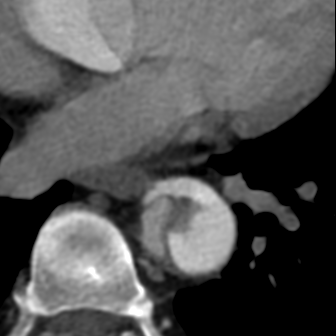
Transverse CT angiography image through the chest.
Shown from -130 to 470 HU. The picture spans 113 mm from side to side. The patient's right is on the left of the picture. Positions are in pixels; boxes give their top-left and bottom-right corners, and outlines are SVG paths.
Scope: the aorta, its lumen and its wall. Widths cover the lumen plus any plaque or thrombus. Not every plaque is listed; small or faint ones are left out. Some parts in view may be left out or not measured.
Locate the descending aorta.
Outline M179 177L196 179L210 187L233 216V244L217 268L205 272H174L158 264L146 248V196L159 181Z.
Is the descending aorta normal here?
Dissected, with a true and a false lumen.
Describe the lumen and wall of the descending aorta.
True lumen: (x=152, y=226), on the right side. False lumen: (x=208, y=238), on the left side, near 300 HU. Non-calcified plaque or thrombus: outline M153 253H169L177 270H168L158 264L152 258Z, on the right posterior side; outline M168 195L188 197L192 205L185 226L169 230L165 241H161L160 224L170 210Z, on the right anterior side.
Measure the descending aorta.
Diameter about 32 mm.